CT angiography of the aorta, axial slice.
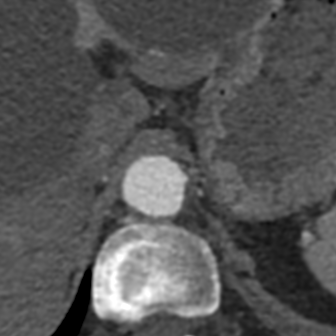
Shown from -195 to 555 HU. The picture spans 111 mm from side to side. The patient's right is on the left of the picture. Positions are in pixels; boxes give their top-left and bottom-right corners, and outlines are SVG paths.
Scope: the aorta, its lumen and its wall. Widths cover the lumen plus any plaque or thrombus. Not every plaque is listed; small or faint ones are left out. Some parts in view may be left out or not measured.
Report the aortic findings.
[{"segment": "aorta", "location": "x1=123 y1=156 x2=187 y2=215", "finding": "single lumen, without aneurysm or stenosis", "size": "diameter about 21 mm"}]